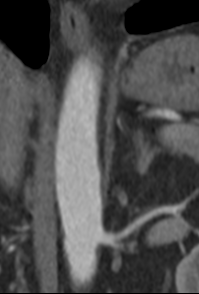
Coronal CT angiography reformat of the abdominal aorta.
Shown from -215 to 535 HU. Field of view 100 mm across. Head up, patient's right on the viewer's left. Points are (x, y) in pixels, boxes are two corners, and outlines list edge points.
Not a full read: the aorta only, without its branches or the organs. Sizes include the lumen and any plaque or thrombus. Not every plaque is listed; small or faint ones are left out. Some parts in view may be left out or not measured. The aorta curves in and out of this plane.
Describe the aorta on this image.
[{"segment": "aorta from the diaphragm to the abdominal part", "location": "(55, 59)-(101, 279)", "finding": "no aneurysm, dissection or stenosis", "size": "up to about 22 mm wide on this picture"}]